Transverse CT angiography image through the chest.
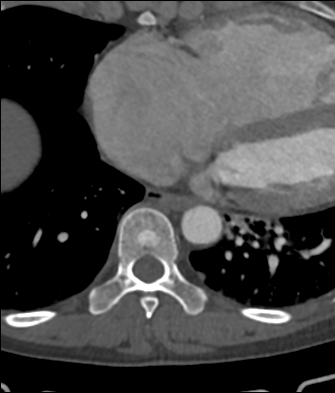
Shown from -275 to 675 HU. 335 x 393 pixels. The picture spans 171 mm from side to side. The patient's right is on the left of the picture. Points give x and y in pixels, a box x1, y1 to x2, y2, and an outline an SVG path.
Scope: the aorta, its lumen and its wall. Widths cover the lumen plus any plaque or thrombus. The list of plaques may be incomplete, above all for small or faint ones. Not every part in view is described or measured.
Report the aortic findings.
Descending aorta x1=182 y1=206 x2=220 y2=243: unremarkable, measuring 21 by 19 mm. Patent lumen: near 350 HU.